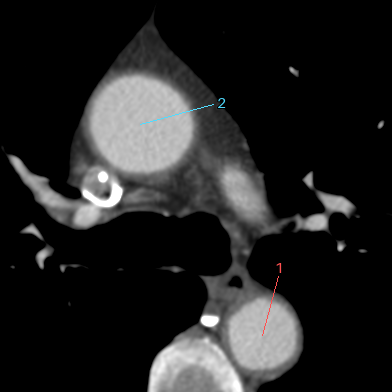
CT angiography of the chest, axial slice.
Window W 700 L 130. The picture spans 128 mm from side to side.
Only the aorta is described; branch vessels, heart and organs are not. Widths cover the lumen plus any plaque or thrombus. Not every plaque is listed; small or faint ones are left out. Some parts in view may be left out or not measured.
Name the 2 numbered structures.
1. Lumen of the descending aorta.
2. Lumen of the ascending aorta.
No aneurysm, dissection or stenosis here.